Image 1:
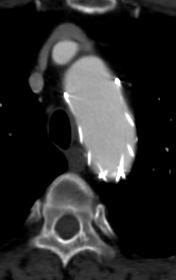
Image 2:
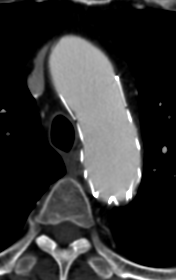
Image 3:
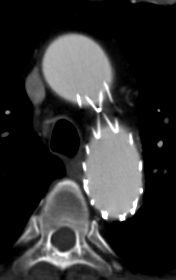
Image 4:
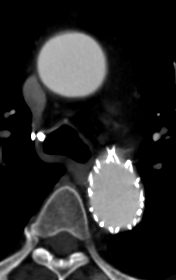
Axial CT angiography series of the aorta from top to bottom.
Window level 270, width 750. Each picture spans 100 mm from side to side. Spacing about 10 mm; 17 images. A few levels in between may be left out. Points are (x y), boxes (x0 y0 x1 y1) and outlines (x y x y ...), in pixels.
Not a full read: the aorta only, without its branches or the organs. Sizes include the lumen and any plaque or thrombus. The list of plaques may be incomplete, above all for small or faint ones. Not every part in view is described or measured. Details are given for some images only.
Image 3. Ascending aorta (42 34 111 104): borderline in width, below aneurysm size; no dissection or stenosis, diameter about 39 mm. Descending thoracic aorta (86 130 139 215): not aneurysmal, dissected or narrowed, about 30 mm wide, cut at a slant. A ring of very dense spots lines the wall, from a stent or heavy calcification.
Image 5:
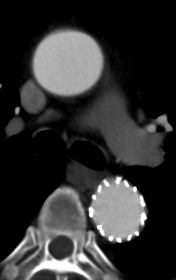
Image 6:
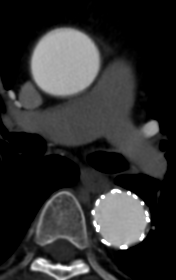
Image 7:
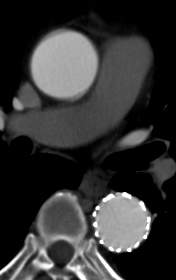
Image 6. Ascending aorta (31 28 99 95): borderline calibre; not dissected or narrowed, about 39 mm across. Descending thoracic aorta (96 194 144 245): single lumen, without aneurysm or stenosis, 30 x 27 mm. A stent is in place; its struts show as bright spots around the lumen.
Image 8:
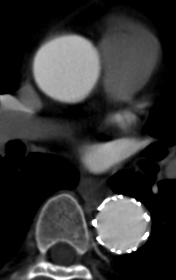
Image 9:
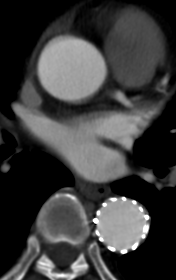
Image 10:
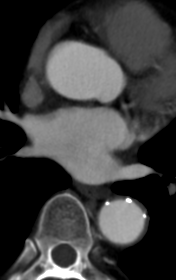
Image 10. Proximal ascending aorta (47 41 124 102): single lumen, without dissection or stenosis; this cut does not show the true width, short axis about 32 mm (oblique cut). Descending thoracic aorta (99 201 143 242): no aneurysm, dissection or stenosis, measuring 26 by 24 mm.
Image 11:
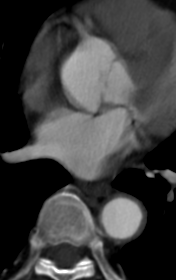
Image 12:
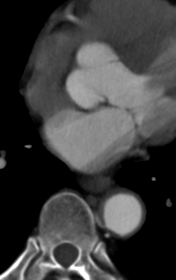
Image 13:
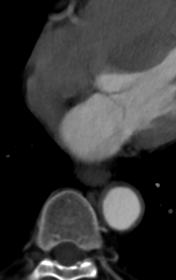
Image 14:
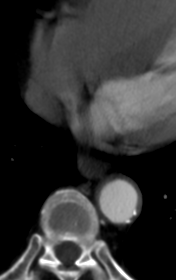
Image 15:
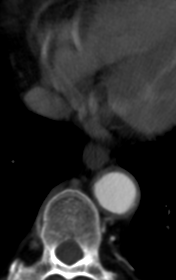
Image 13. Descending thoracic aorta (104 188 139 228): no aneurysm, dissection or stenosis, 24 x 20 mm.
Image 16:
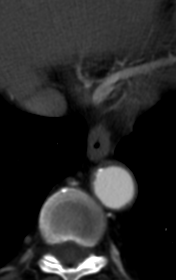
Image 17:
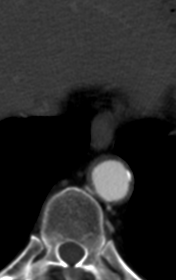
Image 16. Descending thoracic aorta (94 167 133 207): single lumen, without aneurysm or stenosis, diameter about 24 mm.
IMPRESSION
Borderline calibre of the ascending aorta, seen from images 3 to 11. No dissection or stenosis on these images. Aortic wall calcification.